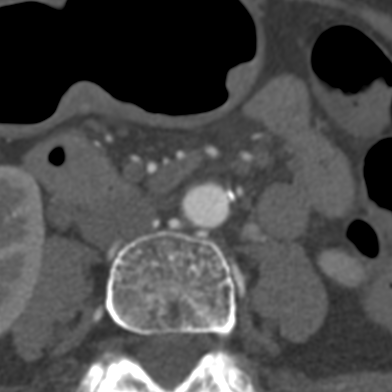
Transverse CT angiography image through the abdomen.
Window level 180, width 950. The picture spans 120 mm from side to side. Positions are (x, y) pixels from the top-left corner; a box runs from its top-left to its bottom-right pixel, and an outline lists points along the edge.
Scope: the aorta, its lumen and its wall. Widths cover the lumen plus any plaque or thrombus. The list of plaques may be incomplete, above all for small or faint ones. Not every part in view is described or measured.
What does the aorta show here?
Abdominal aorta (183, 183)-(232, 228): no aneurysm, dissection or stenosis, about 15 mm across. Calcified plaque: (231, 195), along the left anterior wall.